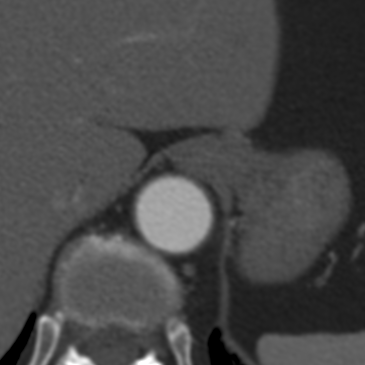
Axial CT angiogram image of the chest.
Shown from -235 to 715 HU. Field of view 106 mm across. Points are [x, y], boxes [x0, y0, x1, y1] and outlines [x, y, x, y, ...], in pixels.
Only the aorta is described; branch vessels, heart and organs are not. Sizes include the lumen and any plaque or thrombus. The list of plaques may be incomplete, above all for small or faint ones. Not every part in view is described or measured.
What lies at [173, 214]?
Lumen of the descending aorta.
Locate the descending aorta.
[136, 176, 211, 251].
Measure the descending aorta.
23 x 22 mm.
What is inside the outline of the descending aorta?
Lumen: near 370 HU.
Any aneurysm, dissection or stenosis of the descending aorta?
Single lumen, without aneurysm or stenosis.